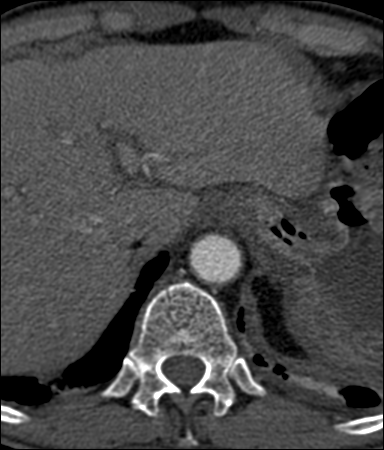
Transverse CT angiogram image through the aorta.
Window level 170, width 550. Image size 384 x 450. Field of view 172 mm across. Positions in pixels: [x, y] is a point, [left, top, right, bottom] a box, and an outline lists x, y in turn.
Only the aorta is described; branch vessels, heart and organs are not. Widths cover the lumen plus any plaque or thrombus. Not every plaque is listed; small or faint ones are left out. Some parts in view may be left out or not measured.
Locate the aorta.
[191, 234, 240, 282].
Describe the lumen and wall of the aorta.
Lumen: about 250 HU.
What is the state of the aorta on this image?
Single lumen, without aneurysm or stenosis.
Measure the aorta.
Measuring 23 by 22 mm.